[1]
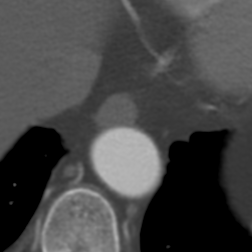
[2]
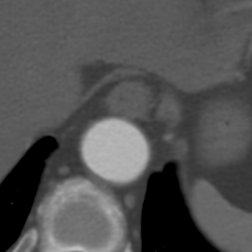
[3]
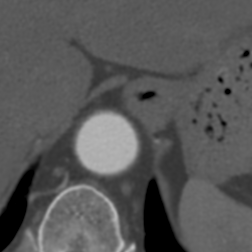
CT angiogram of the aorta, axial stack going downward.
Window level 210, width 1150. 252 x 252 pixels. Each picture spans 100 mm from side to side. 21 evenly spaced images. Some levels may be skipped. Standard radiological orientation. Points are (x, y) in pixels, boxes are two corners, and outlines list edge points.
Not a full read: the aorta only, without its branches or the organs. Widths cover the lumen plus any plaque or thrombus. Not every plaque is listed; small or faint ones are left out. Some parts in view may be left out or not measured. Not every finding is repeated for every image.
Image 1. Aorta (91, 127)-(158, 195): not aneurysmal, dissected or narrowed, short axis about 25 mm (oblique cut).
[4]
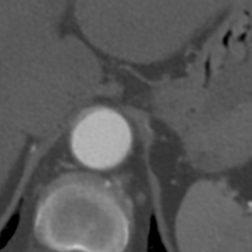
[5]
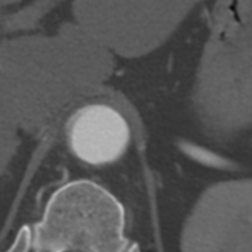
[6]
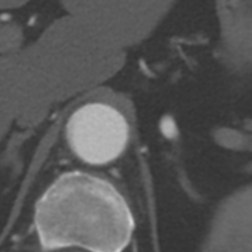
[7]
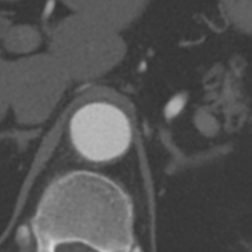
Image 6. Aorta (68, 103)-(128, 163): no aneurysm, dissection or stenosis, diameter about 24 mm.
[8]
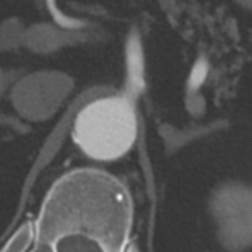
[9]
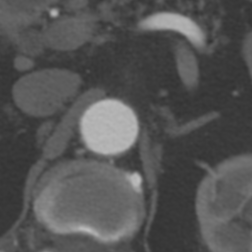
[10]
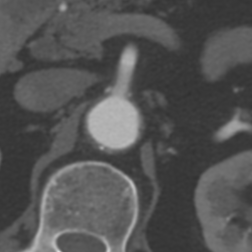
Image 9. Abdominal aorta (81, 100)-(138, 155): single lumen, without aneurysm or stenosis, diameter about 23 mm.
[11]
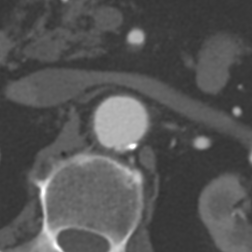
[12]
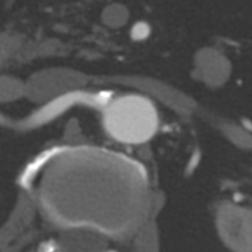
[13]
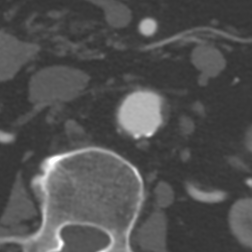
Image 13. Abdominal aorta (118, 90)-(165, 138): no aneurysm, dissection or stenosis, about 19 mm across. Calcified plaque: (149, 133), on the posterior side.
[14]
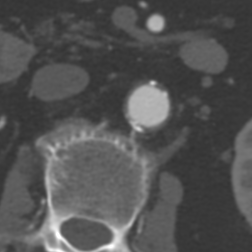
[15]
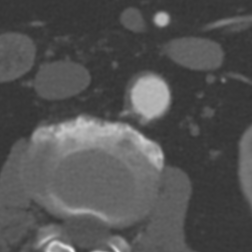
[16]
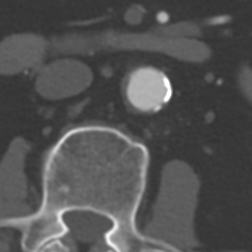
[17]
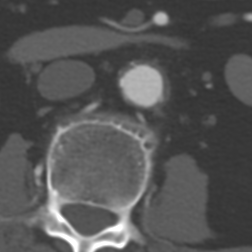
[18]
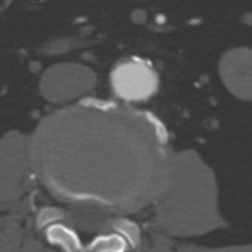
Image 18. Abdominal aorta (112, 56)-(156, 99): single lumen, without aneurysm or stenosis, diameter about 18 mm. Calcified plaque: (136, 59), on the anterior side.
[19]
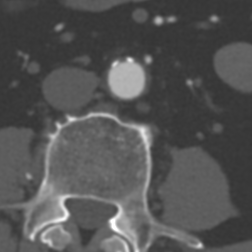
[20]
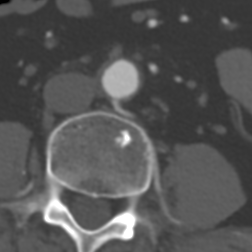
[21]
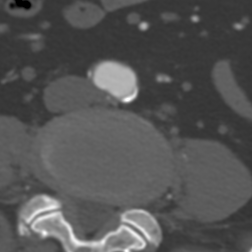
Image 19. Abdominal aorta (108, 58)-(146, 97): not aneurysmal, dissected or narrowed, diameter about 16 mm. Calcified plaque: (115, 64), on the right anterior side; (130, 60), along the anterior wall.
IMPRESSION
No aneurysm, dissection or stenosis on these images. Atherosclerosis, with aortic wall calcification.